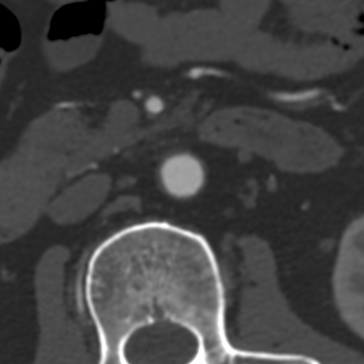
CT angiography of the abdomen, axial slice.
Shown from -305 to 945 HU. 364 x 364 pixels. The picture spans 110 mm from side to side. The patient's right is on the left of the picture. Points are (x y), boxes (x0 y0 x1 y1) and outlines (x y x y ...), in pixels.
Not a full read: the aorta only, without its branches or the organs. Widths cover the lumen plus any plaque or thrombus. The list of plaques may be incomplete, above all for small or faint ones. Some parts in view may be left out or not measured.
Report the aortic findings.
Abdominal aorta (161 156 202 195): no aneurysm, dissection or stenosis, 13 x 12 mm. Patent lumen: near 480 HU.